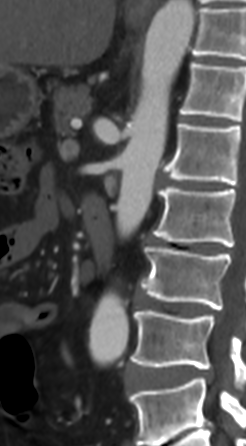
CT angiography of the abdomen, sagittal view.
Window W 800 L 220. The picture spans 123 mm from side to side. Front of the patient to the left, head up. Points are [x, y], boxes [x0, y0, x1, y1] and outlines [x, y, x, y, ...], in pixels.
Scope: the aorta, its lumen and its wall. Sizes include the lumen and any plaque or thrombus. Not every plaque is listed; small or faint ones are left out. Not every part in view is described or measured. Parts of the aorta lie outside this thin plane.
Aorta:
Aorta from the descending thoracic part to the abdominal part outline [169, 0, 188, 0, 194, 12, 194, 23, 188, 48, 180, 57, 169, 85, 164, 146, 147, 210, 132, 231, 121, 233, 117, 202, 122, 178, 121, 154, 129, 141, 125, 136, 126, 120, 135, 112, 141, 96, 145, 35, 156, 12]: single lumen, without aneurysm or stenosis, up to about 21 mm wide on this picture.
Abdominal aorta [89, 294, 128, 363]: not aneurysmal, dissected or narrowed, up to about 19 mm wide on this picture.
IMPRESSION
No aneurysm, dissection or stenosis here.